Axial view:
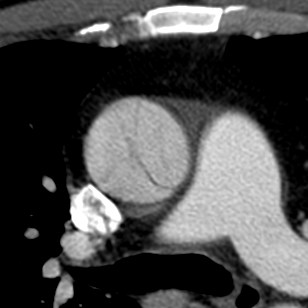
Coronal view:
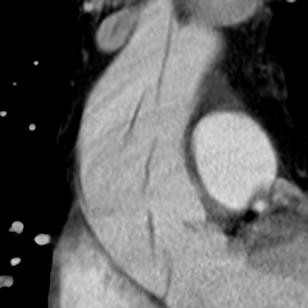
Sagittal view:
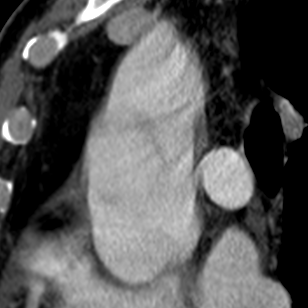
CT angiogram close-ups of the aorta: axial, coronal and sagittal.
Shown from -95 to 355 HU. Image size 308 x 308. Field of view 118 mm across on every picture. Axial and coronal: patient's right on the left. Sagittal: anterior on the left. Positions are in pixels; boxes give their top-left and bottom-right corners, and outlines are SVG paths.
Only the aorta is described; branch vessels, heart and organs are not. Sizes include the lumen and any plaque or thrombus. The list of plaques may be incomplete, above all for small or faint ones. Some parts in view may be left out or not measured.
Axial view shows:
Ascending aorta: x1=86 y1=98 x2=189 y2=202
- finding: dissection, with two lumens
- size: about 40 mm across
- true lumen: outline M124 98H141L162 107L185 135L189 153L187 171L172 191L155 180L131 150L94 126L95 120L106 109L112 105L117 107V103Z, on the left anterior side
- false lumen: (x=115, y=168), along the right posterior wall, about 200 HU
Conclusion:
Dissection of the ascending aorta. Stanford type A dissection, since it involves the ascending aorta.